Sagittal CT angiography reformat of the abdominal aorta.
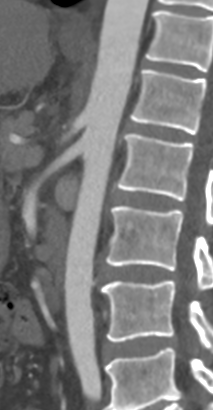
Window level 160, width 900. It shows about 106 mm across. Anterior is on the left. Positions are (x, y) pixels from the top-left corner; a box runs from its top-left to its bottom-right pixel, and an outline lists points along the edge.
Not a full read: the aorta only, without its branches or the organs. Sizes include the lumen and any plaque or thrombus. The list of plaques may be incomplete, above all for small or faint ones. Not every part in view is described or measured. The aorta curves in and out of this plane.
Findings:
Aorta from the descending thoracic part to the abdominal part outline (108, 0) (147, 0) (147, 4) (131, 81) (116, 128) (93, 247) (89, 305) (97, 372) (79, 372) (67, 329) (65, 290) (67, 251) (85, 172) (84, 156) (73, 147) (86, 130) (78, 127) (75, 121) (85, 109) (92, 90): normal, up to about 19 mm wide on this picture.
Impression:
Normal aorta here.